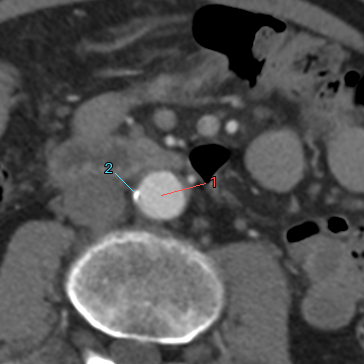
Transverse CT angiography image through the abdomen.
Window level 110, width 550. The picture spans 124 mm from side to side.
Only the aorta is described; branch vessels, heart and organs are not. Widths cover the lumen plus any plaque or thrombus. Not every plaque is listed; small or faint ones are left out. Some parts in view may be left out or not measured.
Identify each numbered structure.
1. Lumen of the abdominal aorta.
2. Wall calcification in the abdominal aorta.
No aneurysm, dissection or stenosis here. Atherosclerosis, with aortic wall calcification.